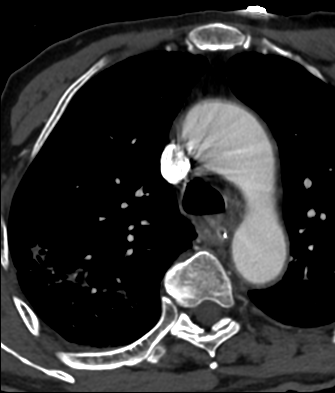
Axial CT angiogram image of the upper chest.
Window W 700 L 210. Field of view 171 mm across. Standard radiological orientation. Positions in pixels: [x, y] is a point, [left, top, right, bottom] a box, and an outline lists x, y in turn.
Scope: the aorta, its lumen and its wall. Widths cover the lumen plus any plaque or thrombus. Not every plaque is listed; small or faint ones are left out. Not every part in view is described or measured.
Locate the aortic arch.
Outline [203, 102, 239, 106, 252, 115, 270, 144, 273, 157, 271, 201, 285, 243, 285, 259, 279, 272, 265, 282, 246, 279, 233, 259, 233, 237, 248, 212, 244, 193, 233, 181, 208, 169, 202, 160, 187, 151, 182, 136, 183, 124, 189, 111].
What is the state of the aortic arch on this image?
No aneurysm, dissection or stenosis.
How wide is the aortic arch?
Seen along its length, about 34 mm in width.
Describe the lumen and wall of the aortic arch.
Lumen: near 340 HU.